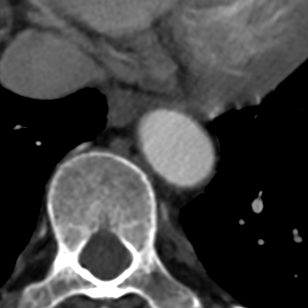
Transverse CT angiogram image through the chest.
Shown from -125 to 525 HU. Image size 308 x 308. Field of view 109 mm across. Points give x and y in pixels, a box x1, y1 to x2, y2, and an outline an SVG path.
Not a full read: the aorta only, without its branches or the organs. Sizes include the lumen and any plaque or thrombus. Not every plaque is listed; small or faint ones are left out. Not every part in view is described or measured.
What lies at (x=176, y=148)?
Contrast-filled lumen of the descending aorta.
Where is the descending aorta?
x1=142 y1=110 x2=213 y2=184.
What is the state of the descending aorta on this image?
No aneurysm, dissection or stenosis.
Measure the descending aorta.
About 22 mm wide, cut at a slant.
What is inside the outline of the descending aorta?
Contrast-filled lumen: about 300 HU.